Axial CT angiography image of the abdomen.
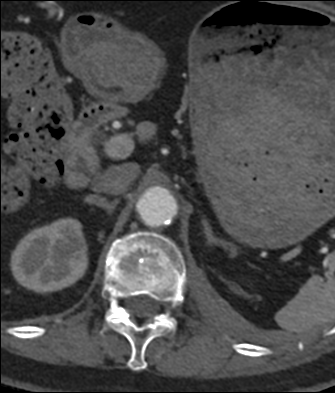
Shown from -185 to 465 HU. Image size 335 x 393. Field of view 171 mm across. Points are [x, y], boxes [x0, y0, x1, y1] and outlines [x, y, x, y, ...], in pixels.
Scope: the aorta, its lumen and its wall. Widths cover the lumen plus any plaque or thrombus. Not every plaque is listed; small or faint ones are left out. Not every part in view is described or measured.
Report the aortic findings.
Abdominal aorta [135, 186, 176, 226]: single lumen, without aneurysm or stenosis, about 21 mm across. Wall calcification: [167, 222], on the left posterior side.